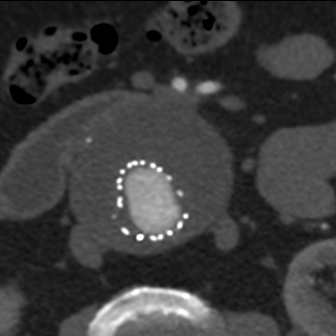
Axial CT angiography image of the abdomen.
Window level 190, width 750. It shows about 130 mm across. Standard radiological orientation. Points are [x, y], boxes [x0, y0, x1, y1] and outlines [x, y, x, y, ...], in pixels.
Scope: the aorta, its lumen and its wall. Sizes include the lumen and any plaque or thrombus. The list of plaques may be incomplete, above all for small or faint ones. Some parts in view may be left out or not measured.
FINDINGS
Abdominal aorta outline [129, 99, 168, 99, 182, 104, 220, 135, 229, 158, 229, 187, 217, 220, 187, 245, 160, 255, 137, 254, 117, 248, 81, 217, 76, 205, 72, 165, 81, 140, 93, 121, 111, 111, 119, 102]: aneurysmal, diameter about 61 mm. Patent lumen: [151, 200], on the posterior side, near 290 HU. Non-calcified wall material: [172, 140], around most of the circumference. A stent is in place; its struts show as bright spots around the lumen.
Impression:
Aneurysm of the abdominal aorta. Non-calcified plaque or thrombus.